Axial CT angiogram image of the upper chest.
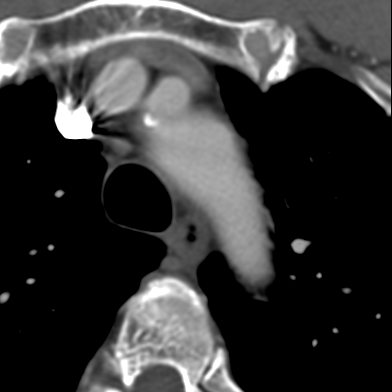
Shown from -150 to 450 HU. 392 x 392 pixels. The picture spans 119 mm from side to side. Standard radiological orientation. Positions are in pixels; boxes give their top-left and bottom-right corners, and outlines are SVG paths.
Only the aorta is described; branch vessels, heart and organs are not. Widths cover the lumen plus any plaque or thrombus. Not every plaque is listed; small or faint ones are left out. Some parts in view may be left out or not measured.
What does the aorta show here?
Aortic arch outline M166 79H180L186 84V111L190 115L216 121L232 137L237 162L254 197L256 232L263 245V261L256 273H247L238 266L209 208L156 160L154 138L143 122V113L145 97Z: not aneurysmal, dissected or narrowed, seen along its length, about 21 mm in width.